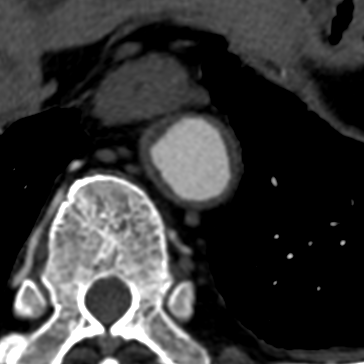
Axial CT angiogram image of the chest.
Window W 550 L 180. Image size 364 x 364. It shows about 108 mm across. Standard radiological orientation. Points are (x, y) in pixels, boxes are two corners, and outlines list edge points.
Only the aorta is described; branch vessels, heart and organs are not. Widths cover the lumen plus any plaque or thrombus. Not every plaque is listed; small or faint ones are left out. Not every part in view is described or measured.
FINDINGS
Descending thoracic aorta (144, 116)-(236, 208): not aneurysmal, dissected or narrowed, diameter about 27 mm. Patent lumen: (193, 159). Non-calcified wall material: outline (169, 122) (173, 128) (151, 148) (151, 137), on the right anterior side; outline (146, 151) (178, 195) (205, 199) (208, 204) (181, 208) (165, 201) (151, 187) (144, 171), on the right posterior side; outline (221, 131) (229, 137) (236, 153) (232, 180) (228, 178) (228, 159) (218, 134), along the left wall.
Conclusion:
No aneurysm, dissection or stenosis here. Atherosclerosis, with non-calcified plaque or thrombus.